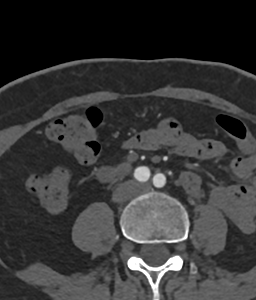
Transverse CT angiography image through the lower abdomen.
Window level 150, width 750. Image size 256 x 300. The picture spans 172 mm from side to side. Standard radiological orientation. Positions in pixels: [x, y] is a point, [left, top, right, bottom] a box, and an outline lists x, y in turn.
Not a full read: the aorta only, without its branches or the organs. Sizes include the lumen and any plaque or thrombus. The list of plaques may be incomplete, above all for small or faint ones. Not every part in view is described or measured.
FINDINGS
Right iliac artery outline [139, 167, 145, 167, 149, 172, 149, 176, 145, 180, 139, 180, 135, 176, 135, 170]: single lumen, without aneurysm or stenosis, measuring 10 by 9 mm.
Left iliac artery outline [157, 174, 161, 174, 164, 177, 164, 182, 161, 186, 156, 186, 153, 182, 153, 177]: not aneurysmal, dissected or narrowed, about 8 mm wide, cut at a slant. Patent lumen: near 330 HU.
Summary:
No aneurysm, dissection or stenosis here.